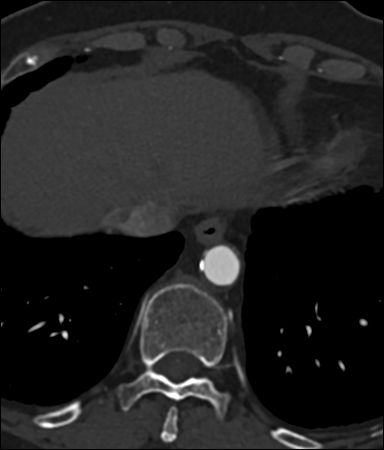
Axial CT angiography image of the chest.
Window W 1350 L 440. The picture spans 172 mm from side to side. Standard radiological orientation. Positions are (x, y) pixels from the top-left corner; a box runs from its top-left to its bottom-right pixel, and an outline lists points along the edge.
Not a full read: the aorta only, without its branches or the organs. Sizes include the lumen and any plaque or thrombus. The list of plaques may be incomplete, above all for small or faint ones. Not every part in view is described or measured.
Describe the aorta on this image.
Descending aorta: (203, 245)-(239, 287)
- finding: no aneurysm, dissection or stenosis
- size: 20 x 16 mm
- contrast-filled lumen: near 720 HU